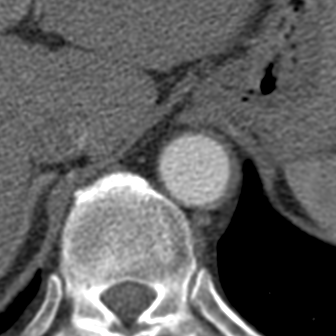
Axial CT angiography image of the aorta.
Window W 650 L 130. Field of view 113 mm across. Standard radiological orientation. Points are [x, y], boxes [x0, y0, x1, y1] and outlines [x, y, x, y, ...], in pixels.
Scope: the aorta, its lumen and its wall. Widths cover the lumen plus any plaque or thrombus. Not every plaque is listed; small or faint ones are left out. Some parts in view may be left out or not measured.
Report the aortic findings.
Aorta: [160, 136, 229, 205]
- finding: no aneurysm, dissection or stenosis
- size: diameter about 24 mm